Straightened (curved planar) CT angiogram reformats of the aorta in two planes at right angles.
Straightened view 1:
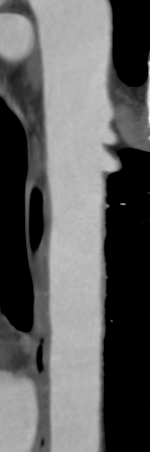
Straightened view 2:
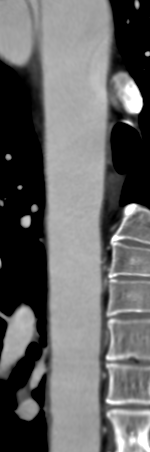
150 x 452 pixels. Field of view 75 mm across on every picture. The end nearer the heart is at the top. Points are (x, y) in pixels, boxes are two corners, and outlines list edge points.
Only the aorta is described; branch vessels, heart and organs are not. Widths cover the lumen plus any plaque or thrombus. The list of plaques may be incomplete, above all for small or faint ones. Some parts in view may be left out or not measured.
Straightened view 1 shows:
Aorta from the ascending part to the descending thoracic part outline (30, 0) (106, 0) (109, 10) (105, 86) (112, 116) (107, 125) (109, 135) (102, 146) (109, 167) (100, 175) (103, 190) (97, 451) (51, 451) (49, 252) (53, 218) (47, 172) (42, 48) (39, 21): single lumen, without dissection or stenosis; this cut does not show the true width, greatest width here about 34 mm.
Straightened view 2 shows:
Aorta from the ascending part to the descending thoracic part outline (31, 0) (106, 0) (110, 16) (103, 192) (98, 216) (101, 279) (97, 355) (98, 451) (51, 451) (52, 437) (48, 433) (46, 414) (52, 403) (53, 351) (46, 115) (41, 45) (34, 27): borderline in width in the ascending part, below aneurysm size; no dissection or stenosis, up to about 35 mm wide on this picture. Non-calcified plaque or thrombus: (49, 417).
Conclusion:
Borderline calibre of the ascending aorta. Atherosclerosis, with non-calcified plaque or thrombus.